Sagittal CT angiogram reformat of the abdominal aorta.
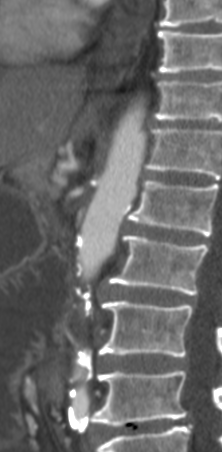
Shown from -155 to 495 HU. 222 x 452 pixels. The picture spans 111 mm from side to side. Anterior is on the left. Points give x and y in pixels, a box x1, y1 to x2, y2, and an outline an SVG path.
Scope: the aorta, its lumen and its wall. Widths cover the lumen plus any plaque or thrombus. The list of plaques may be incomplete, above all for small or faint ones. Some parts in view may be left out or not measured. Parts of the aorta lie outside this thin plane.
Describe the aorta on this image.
Abdominal aorta x1=67 y1=111 x2=144 y2=413: no aneurysm, dissection or stenosis, greatest width here about 21 mm. Patent lumen: (x=108, y=207). Non-calcified plaque or thrombus: (x=76, y=251); outline M108 256L110 258L105 268L94 283L88 282L86 289L76 285L77 278L87 279L93 276Z; outline M77 299L83 302L82 310L88 320L86 328L89 330V339L93 343L90 346L85 344L82 349H77L76 356L73 358L71 356L72 347L80 345L76 338V329L80 322L74 314L76 310L73 305Z. Wall calcification: (x=71, y=413); (x=72, y=393); (x=80, y=241); (x=83, y=361); (x=88, y=305); (x=128, y=208).